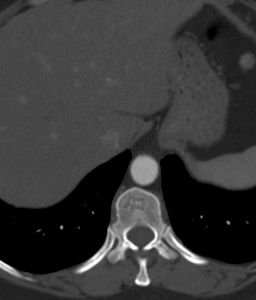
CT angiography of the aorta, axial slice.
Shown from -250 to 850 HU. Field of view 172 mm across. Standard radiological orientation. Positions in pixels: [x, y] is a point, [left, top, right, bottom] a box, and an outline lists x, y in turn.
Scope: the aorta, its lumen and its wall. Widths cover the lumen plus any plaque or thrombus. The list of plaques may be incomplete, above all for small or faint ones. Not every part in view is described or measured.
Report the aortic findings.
Aorta: [130, 155, 157, 184]
- finding: unremarkable
- size: 20 x 19 mm